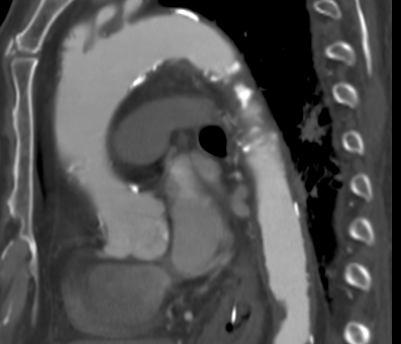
Oblique sagittal (candy-cane) CT angiography reformat of the thoracic aorta.
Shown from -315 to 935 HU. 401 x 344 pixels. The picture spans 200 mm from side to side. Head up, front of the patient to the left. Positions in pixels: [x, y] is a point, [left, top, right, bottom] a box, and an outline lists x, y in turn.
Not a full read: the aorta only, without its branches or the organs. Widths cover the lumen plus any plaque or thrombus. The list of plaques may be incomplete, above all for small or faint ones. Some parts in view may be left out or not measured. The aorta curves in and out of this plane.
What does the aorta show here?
Aorta from the ascending part to the diaphragm [55, 8, 317, 343]: borderline calibre in the ascending part; not dissected or narrowed, up to about 36 mm wide on this picture. Contrast-filled lumen: outline [166, 13, 215, 28, 235, 56, 228, 69, 237, 72, 225, 83, 185, 58, 164, 57, 132, 81, 107, 125, 107, 161, 128, 195, 150, 193, 164, 210, 161, 217, 99, 217, 80, 167, 63, 161, 56, 144, 62, 53, 88, 35, 107, 38, 125, 21]; outline [248, 98, 259, 106, 256, 124, 276, 137, 277, 155, 298, 218, 311, 336, 304, 343, 275, 343, 287, 308, 275, 297, 269, 282, 258, 221, 257, 182, 244, 152, 250, 149, 248, 133, 254, 123, 242, 114]. Non-calcified wall material: outline [243, 65, 249, 69, 252, 81, 257, 86, 233, 82, 231, 84, 232, 93, 238, 101, 234, 107, 223, 98, 223, 91, 216, 84, 220, 80, 225, 84, 228, 83]; outline [257, 226, 260, 227, 265, 268, 268, 274, 266, 283, 263, 281, 258, 266, 258, 235, 255, 229]; outline [268, 292, 277, 300, 282, 300, 286, 308, 286, 317, 279, 329, 275, 327, 277, 321, 275, 313, 278, 311, 269, 304]. Calcified plaque: [137, 81]; [182, 11]; [213, 78]; [245, 94]; [246, 148]; [296, 208].